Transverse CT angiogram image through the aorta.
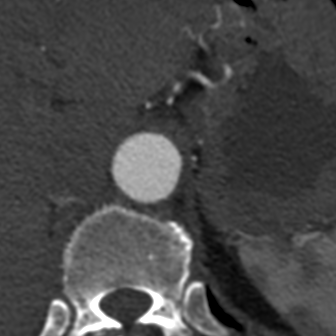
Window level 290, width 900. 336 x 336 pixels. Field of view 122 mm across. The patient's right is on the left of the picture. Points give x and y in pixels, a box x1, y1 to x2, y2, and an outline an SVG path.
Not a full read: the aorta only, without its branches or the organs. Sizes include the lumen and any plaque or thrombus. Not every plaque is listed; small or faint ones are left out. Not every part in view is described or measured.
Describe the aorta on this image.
Aorta: x1=115 y1=136 x2=178 y2=200
- finding: single lumen, without aneurysm or stenosis
- size: measuring 24 by 23 mm
- lumen: near 440 HU